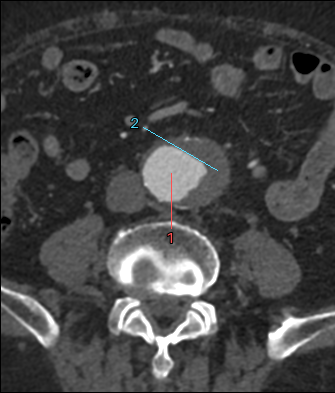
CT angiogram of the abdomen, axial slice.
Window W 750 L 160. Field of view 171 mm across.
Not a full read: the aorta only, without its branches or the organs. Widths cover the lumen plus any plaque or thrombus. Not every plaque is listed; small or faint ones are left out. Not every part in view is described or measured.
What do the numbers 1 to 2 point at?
1. Patent lumen of the abdominal aorta.
2. Non-calcified plaque or thrombus in the abdominal aorta.
Aneurysm of the abdominal aorta. Non-calcified plaque or thrombus.